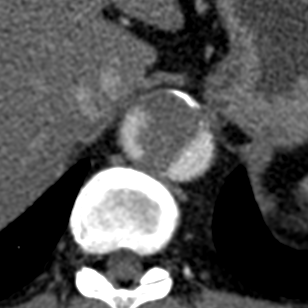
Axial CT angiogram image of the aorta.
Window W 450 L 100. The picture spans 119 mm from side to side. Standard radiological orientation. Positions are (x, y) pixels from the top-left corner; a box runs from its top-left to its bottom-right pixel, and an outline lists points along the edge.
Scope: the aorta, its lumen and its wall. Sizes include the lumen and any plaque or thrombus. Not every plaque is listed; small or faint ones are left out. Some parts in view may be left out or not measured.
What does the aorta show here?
[{"segment": "aorta", "location": "(125, 88)-(210, 178)", "finding": "dissected and aneurysmal", "size": "measuring 36 by 32 mm", "true lumen": "outline (204, 132) (210, 134) (207, 164) (188, 178) (172, 178) (168, 175) (172, 164), along the left posterior wall, near 200 HU", "false lumen": "outline (128, 115) (135, 115) (139, 120) (133, 140) (142, 153) (136, 157) (130, 154) (125, 145), on the right side, near 190 HU", "non-calcified plaque or thrombus": "(168, 128), about 40 HU", "wall calcification": "(186, 97), on the anterior side"}]